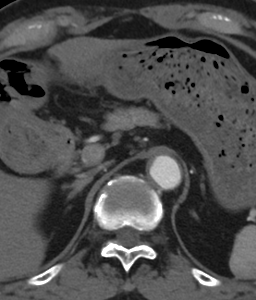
CT angiogram of the aorta, axial slice.
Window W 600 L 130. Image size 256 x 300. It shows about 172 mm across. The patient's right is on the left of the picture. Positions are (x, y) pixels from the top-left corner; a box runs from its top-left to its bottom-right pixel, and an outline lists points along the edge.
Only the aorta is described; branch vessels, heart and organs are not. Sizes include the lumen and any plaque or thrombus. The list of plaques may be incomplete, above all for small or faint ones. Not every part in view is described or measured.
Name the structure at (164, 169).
Lumen of the aorta.
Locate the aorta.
(144, 151)-(179, 189).
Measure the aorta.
Measuring 27 by 22 mm.
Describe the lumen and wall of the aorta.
Lumen: outline (160, 156) (169, 157) (177, 165) (179, 179) (173, 186) (166, 188) (162, 187) (150, 173) (150, 165) (155, 162) (155, 158), near 270 HU. Non-calcified plaque or thrombus: (147, 167), on the right side.
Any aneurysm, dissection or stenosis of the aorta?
Single lumen, without aneurysm or stenosis.